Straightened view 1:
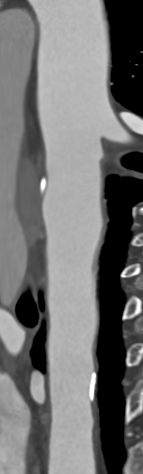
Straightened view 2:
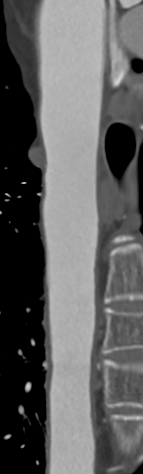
CT angiography: the aorta straightened along its center line, two perpendicular views.
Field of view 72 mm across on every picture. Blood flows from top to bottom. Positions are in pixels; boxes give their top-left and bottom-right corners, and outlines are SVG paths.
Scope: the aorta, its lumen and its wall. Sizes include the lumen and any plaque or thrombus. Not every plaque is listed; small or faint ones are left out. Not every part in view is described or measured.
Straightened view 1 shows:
Aorta from the ascending part to the descending thoracic part: outline M29 0H99L107 45L106 94L119 124L115 139L103 135L98 141L101 226L90 343L95 373L90 405L93 473H49L51 315L48 231L41 192L48 159L38 101L41 26Z
- finding: borderline calibre in the ascending part; not dissected or narrowed
- size: greatest width here about 35 mm
- calcified plaque: (x=43, y=183); (x=91, y=391)
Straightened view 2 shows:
Aorta from the ascending part to the descending thoracic part: outline M44 0H103L104 5L94 158L96 287L88 365L94 377L91 392L93 424L90 426L92 473H50L54 361L43 215L48 165L41 123L40 19Z
- finding: single lumen, without aneurysm or stenosis
- size: up to about 32 mm wide on this picture
- non-calcified wall material: (x=91, y=375)
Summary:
Borderline calibre of the proximal ascending aorta. Atherosclerosis, with calcified and non-calcified wall material.